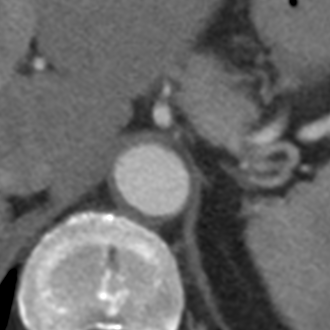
Axial CT angiogram image of the aorta.
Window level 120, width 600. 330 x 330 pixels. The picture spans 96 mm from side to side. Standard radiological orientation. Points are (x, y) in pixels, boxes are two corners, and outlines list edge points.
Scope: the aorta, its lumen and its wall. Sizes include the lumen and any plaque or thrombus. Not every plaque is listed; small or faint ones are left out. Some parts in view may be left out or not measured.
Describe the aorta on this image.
Aorta outline (141, 143) (159, 145) (192, 169) (190, 199) (162, 220) (138, 218) (120, 209) (110, 197) (112, 174) (124, 155): not aneurysmal, dissected or narrowed, 24 x 22 mm. Contrast-filled lumen: near 230 HU.